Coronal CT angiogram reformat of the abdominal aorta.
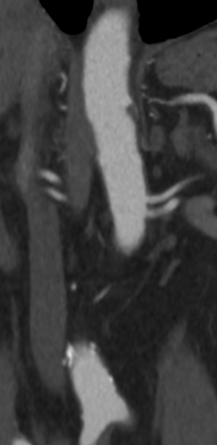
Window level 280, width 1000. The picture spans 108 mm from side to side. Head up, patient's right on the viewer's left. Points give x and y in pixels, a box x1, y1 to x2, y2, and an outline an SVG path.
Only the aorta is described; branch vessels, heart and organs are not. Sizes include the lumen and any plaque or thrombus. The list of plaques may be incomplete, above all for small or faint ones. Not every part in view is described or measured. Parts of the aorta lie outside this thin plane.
FINDINGS
Aorta from the descending thoracic part to the abdominal part outline M106 12H122L127 21L126 90L130 103L125 111L133 122L135 145L141 159L145 207L149 211L143 219L141 236L133 246H122L116 235L115 219L98 160L97 140L85 108V49L91 32Z: no aneurysm, dissection or stenosis, only partly in this plane.
Abdominal aorta outline M70 343L77 346H94V352L101 365L110 374H113L114 390L120 392L127 415L84 414L82 404L78 403L79 396L72 379V367L67 358V348Z: not aneurysmal, dissected or narrowed, greatest width here about 19 mm. Calcified plaque: (x=69, y=353).
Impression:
No aneurysm, dissection or stenosis here. Atherosclerosis, with aortic wall calcification.